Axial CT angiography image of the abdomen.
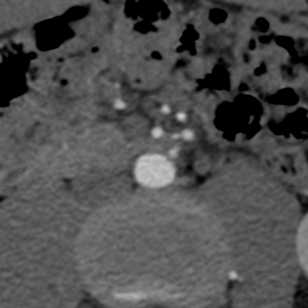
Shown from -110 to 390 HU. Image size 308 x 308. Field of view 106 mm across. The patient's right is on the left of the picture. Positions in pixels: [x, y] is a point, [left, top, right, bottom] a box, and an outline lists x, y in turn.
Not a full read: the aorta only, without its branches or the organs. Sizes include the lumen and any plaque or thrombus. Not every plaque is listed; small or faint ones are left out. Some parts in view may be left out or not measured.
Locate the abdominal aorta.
[136, 154, 174, 186].
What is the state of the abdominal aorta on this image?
Unremarkable.
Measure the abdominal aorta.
14 x 11 mm.
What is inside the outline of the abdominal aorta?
Contrast-filled lumen: about 250 HU.